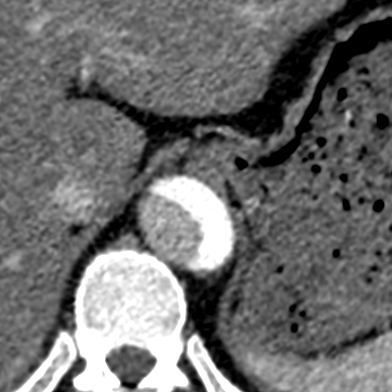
Transverse CT angiogram image through the aorta.
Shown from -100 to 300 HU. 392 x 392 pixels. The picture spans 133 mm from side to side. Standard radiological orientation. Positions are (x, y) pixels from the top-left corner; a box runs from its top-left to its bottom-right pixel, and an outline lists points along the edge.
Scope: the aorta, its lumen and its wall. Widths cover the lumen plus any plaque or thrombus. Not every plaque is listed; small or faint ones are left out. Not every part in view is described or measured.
Aorta:
Aorta outline (173, 176) (187, 176) (203, 182) (227, 206) (235, 232) (233, 249) (225, 261) (212, 270) (193, 270) (183, 264) (163, 262) (139, 232) (139, 206) (149, 188) (157, 180): dissected, with a true and a false lumen, about 29 mm wide, cut at a slant. True lumen: (182, 224), on the right side. False lumen: (213, 227), along the left wall, about 340 HU. Non-calcified plaque or thrombus: (144, 233), on the right side.
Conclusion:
Dissection of the aorta.